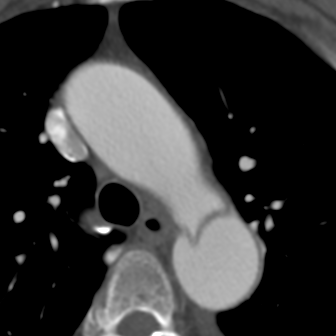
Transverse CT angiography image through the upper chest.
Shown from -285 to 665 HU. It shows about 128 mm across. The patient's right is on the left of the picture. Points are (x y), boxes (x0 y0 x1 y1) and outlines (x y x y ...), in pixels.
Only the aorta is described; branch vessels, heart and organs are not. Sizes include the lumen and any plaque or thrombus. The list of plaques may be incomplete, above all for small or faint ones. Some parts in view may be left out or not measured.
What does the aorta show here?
Aortic arch: outline (98 60 121 63 159 90 189 132 204 183 250 232 257 248 257 272 248 292 234 304 206 308 184 290 174 267 174 246 181 230 169 204 153 190 116 173 81 132 67 123 65 88 76 72)
- finding: partly dissected
- size: seen along its length, about 33 mm in width
- true lumen: outline (98 60 121 63 150 81 173 106 189 132 185 146 194 144 201 178 225 205 224 209 215 209 204 216 195 236 177 225 172 209 160 195 116 173 93 150 72 122 65 104 65 88 76 72), about 380 HU
- false lumen: (218 270), near 360 HU